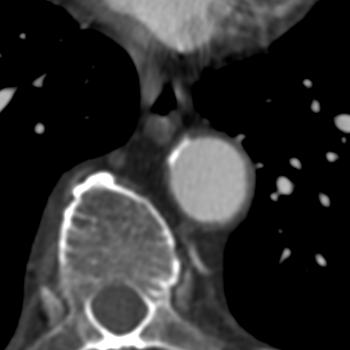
CT angiography of the chest, axial slice.
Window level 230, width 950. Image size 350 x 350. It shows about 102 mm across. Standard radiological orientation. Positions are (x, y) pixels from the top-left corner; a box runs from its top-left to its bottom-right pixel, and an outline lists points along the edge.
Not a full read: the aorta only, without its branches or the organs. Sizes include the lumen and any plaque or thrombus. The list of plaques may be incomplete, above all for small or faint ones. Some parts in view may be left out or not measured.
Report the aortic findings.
Descending thoracic aorta: outline (178, 136) (220, 141) (241, 160) (243, 195) (229, 223) (198, 218) (177, 197) (166, 151)
- finding: no aneurysm, dissection or stenosis
- size: short axis about 21 mm (oblique cut)
- calcified plaque: (174, 156), on the right anterior side